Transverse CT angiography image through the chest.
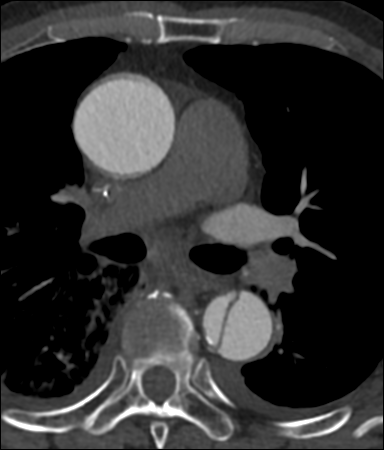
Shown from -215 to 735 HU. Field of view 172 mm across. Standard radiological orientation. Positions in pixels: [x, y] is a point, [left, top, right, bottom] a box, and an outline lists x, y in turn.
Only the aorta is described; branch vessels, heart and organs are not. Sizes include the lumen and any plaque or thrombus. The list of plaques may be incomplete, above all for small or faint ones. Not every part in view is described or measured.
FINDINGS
Ascending aorta [74, 74, 174, 177]: dilated, about 45 mm across. Lumen: about 400 HU.
Descending aorta [203, 293, 272, 360]: dissection, about 31 mm across. True lumen: outline [228, 293, 234, 293, 234, 298, 228, 302, 224, 317, 226, 324, 219, 334, 218, 342, 213, 344, 204, 330, 204, 314, 207, 306, 216, 297], on the right anterior side, about 390 HU. False lumen: outline [243, 293, 251, 293, 264, 304, 269, 312, 272, 332, 266, 345, 254, 356, 241, 360, 228, 359, 218, 352, 221, 333, 228, 323, 230, 309, 237, 306], on the left posterior side, near 380 HU. Wall calcification: [210, 341], along the right posterior wall.
Conclusion:
Dilatation of the ascending aorta. Dissection of the descending aorta. The ascending aorta is spared here and on the rest of the scan: Stanford type B. Aortic wall calcification.